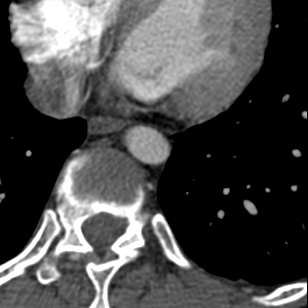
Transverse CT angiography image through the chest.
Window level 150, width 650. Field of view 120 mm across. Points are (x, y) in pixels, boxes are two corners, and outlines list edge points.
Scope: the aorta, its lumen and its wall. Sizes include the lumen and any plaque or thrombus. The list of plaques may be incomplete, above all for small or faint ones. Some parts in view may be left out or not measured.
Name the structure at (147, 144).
Lumen of the descending aorta.
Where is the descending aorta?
Outline (134, 127) (150, 127) (162, 136) (167, 143) (167, 155) (160, 162) (144, 162) (130, 152) (127, 134).
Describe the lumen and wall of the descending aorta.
Lumen: near 220 HU.
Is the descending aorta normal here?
Not aneurysmal, dissected or narrowed.
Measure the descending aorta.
About 13 mm wide, cut at a slant.